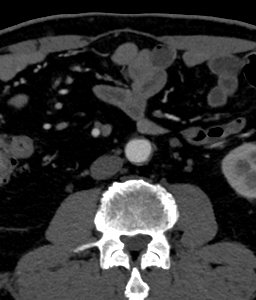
Axial CT angiogram image of the abdomen.
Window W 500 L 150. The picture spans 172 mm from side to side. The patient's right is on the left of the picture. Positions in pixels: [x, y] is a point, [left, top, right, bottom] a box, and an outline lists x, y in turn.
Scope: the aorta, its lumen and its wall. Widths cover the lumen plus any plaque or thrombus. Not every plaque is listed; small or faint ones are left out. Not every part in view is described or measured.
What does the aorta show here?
Abdominal aorta: outline [135, 135, 144, 136, 153, 149, 152, 157, 144, 165, 133, 163, 126, 155, 127, 144]
- finding: single lumen, without aneurysm or stenosis
- size: 21 x 18 mm
- contrast-filled lumen: [137, 150]
- non-calcified plaque or thrombus: [138, 137], along the anterior wall, near 20 HU